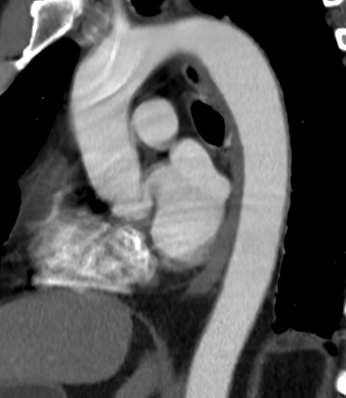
Oblique sagittal (candy-cane) CT angiography reformat of the thoracic aorta.
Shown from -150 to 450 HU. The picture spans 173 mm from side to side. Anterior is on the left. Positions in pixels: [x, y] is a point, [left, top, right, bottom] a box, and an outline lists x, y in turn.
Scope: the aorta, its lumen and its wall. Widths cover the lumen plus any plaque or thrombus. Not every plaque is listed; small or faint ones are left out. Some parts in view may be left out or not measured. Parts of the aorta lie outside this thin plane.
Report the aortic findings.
[{"segment": "aorta from the ascending part to the diaphragm", "location": "outline [190, 19, 228, 26, 255, 46, 287, 129, 287, 204, 274, 246, 276, 265, 224, 397, 187, 392, 223, 292, 244, 206, 244, 145, 225, 95, 193, 50, 169, 51, 124, 104, 123, 127, 132, 150, 140, 152, 136, 163, 81, 163, 68, 111, 76, 75, 98, 41, 115, 29, 161, 28]", "finding": "no aneurysm, dissection or stenosis", "size": "up to about 29 mm wide on this picture"}]